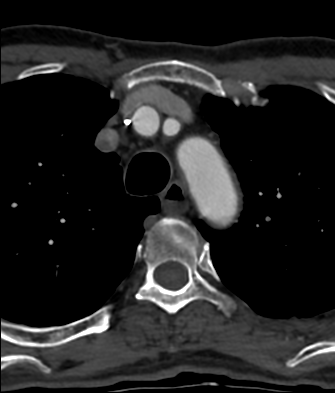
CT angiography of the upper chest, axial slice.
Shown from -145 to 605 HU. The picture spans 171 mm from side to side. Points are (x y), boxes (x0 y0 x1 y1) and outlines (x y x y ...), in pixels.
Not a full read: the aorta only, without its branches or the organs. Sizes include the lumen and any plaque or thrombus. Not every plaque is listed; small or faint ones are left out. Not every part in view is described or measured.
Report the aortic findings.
Aortic arch (177 138 236 223): single lumen, without aneurysm or stenosis, cut lengthwise, about 21 mm wide. Patent lumen: near 350 HU.